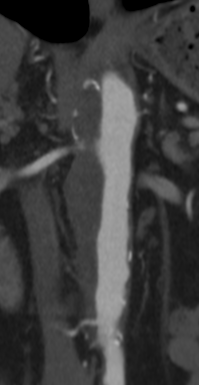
Coronal CT angiogram reformat of the abdominal aorta.
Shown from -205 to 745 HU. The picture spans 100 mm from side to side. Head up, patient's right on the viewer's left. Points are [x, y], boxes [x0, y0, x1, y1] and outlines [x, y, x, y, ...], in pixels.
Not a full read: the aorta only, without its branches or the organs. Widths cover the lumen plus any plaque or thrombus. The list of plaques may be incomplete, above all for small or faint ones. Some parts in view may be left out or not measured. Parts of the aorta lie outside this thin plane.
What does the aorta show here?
Abdominal aorta [65, 74, 137, 353]: dissection, up to about 31 mm wide on this picture. True lumen: [115, 148]. False lumen: outline [92, 87, 102, 99, 101, 135, 95, 147, 105, 180, 95, 244, 96, 333, 87, 332, 90, 312, 83, 300, 76, 260, 79, 239, 65, 199, 76, 152, 85, 148, 75, 128, 79, 109, 74, 107, 74, 94], about 30 HU.